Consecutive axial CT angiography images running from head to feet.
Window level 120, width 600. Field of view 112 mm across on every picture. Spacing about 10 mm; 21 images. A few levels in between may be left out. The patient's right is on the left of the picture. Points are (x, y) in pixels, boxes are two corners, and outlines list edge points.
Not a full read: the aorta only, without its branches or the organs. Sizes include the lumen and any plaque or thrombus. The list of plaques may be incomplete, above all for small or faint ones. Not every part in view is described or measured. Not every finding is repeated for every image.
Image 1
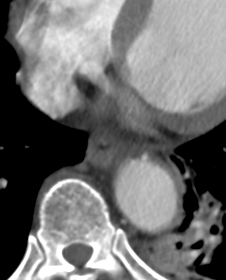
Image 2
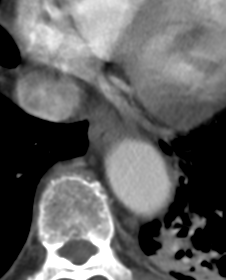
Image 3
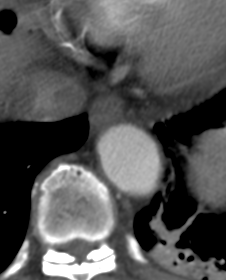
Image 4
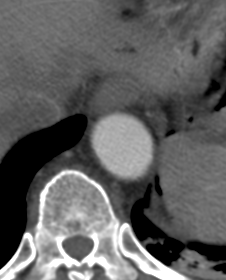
Image 2. Descending thoracic aorta (105, 139)-(175, 218): single lumen, without dissection or stenosis; this cut does not show the true width, about 30 mm wide, cut at a slant. Non-calcified plaque or thrombus: (161, 211), along the left posterior wall; (171, 174), on the left side.
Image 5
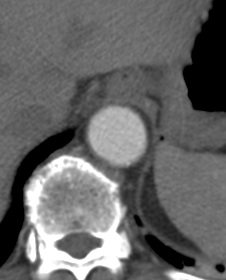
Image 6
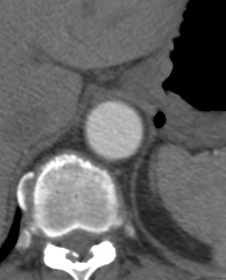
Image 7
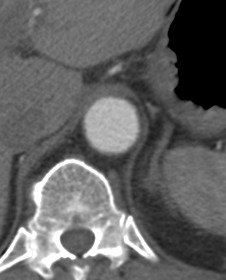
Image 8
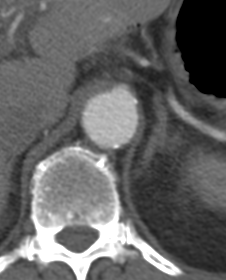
Image 5. Aorta (88, 105)-(145, 165): not aneurysmal, dissected or narrowed, diameter about 30 mm.
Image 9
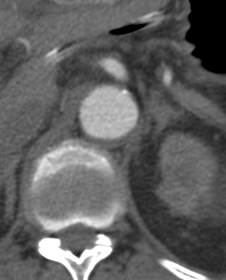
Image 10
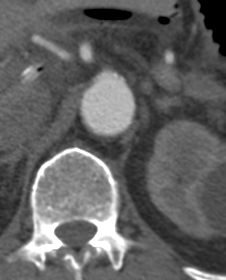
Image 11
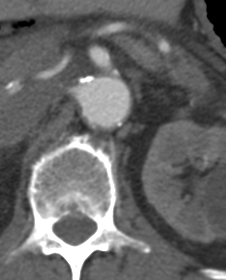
Image 9. Aorta (80, 85)-(138, 146): wider than usual, 31 x 29 mm. Non-calcified plaque or thrombus: (107, 143), along the posterior wall.
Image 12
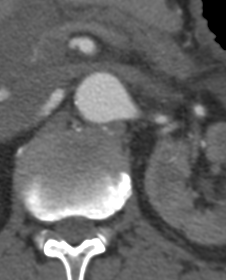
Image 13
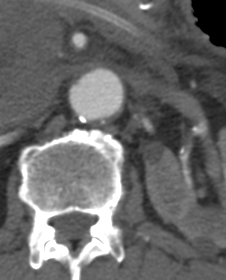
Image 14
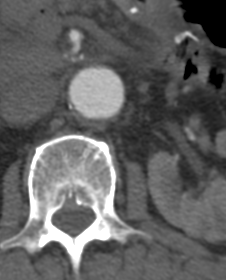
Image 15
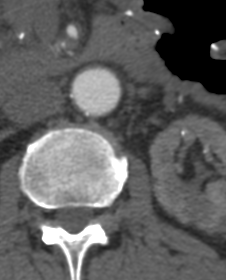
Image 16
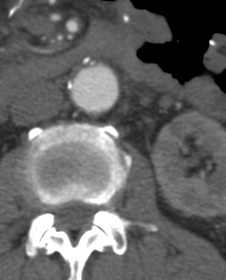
Image 15. Abdominal aorta (70, 67)-(119, 117): not aneurysmal, dissected or narrowed, 25 x 24 mm.
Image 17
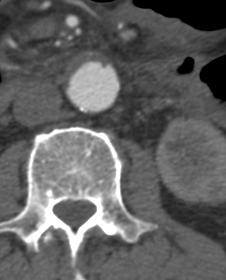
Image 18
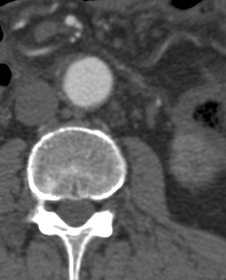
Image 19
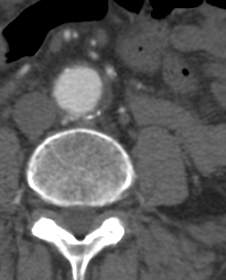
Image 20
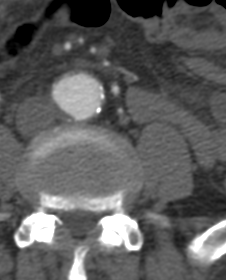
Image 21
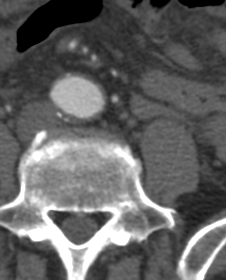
Image 20. Abdominal aorta (51, 70)-(104, 122): wider than usual, about 27 mm across. Contrast-filled lumen: (78, 95). Non-calcified plaque or thrombus: (59, 112), on the right posterior side. Wall calcification: (98, 110), on the left posterior side.
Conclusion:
Mild dilatation of the descending thoracic aorta and abdominal aorta, seen from images 1 to 21. No dissection or stenosis on these images. Atherosclerosis, with calcified plaque and non-calcified plaque or thrombus.